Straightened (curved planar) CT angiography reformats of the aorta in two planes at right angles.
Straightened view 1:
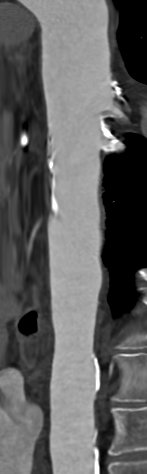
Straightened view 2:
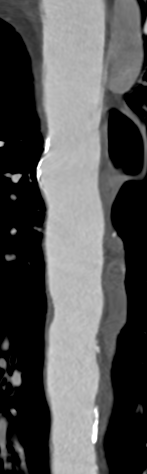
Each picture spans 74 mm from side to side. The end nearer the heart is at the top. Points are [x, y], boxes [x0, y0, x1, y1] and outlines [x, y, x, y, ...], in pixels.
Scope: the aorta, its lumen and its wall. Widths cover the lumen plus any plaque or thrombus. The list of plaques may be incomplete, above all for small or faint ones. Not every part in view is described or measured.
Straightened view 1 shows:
Aorta from the ascending part to the descending thoracic part outline [37, 0, 106, 1, 110, 71, 123, 98, 114, 113, 103, 119, 110, 132, 106, 136, 109, 144, 106, 152, 98, 154, 102, 276, 93, 347, 100, 382, 93, 406, 100, 473, 53, 473, 50, 459, 55, 339, 47, 222, 52, 191, 41, 27, 25, 7]: slightly wide in the ascending part (borderline), with no dissection or stenosis, up to about 36 mm wide on this picture. Wall calcification: [51, 164]; [93, 440]; [97, 384]; [97, 473]; [107, 133]; [117, 89].
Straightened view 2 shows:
Aorta from the ascending part to the descending thoracic part outline [40, 0, 105, 3, 108, 62, 99, 123, 105, 133, 98, 166, 105, 227, 103, 304, 95, 335, 99, 349, 95, 402, 100, 441, 94, 448, 98, 473, 53, 473, 51, 466, 53, 420, 46, 391, 51, 301, 44, 245, 48, 208, 37, 178, 48, 128, 42, 105]: no aneurysm, dissection or stenosis, greatest width here about 32 mm. Wall calcification: [47, 147]; [94, 438].
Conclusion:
Borderline calibre of the proximal ascending aorta. Aortic wall calcification.